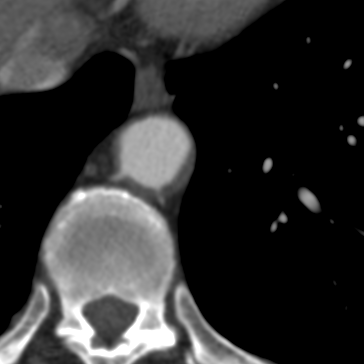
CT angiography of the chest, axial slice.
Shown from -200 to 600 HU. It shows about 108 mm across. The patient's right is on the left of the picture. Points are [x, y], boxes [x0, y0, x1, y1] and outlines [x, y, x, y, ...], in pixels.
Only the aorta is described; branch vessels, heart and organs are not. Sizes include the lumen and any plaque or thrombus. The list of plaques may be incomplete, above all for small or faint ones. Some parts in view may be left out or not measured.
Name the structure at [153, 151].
Patent lumen of the descending aorta.
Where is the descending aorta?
[114, 118, 194, 192].
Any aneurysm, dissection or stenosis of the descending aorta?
No aneurysm, dissection or stenosis.
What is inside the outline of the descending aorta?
Patent lumen: outline [146, 118, 173, 120, 190, 142, 174, 177, 159, 188, 120, 174, 123, 132]. Non-calcified wall material: outline [190, 149, 194, 151, 194, 166, 187, 180, 173, 192, 162, 192, 160, 188, 175, 178], along the left posterior wall.
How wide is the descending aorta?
Diameter about 23 mm.